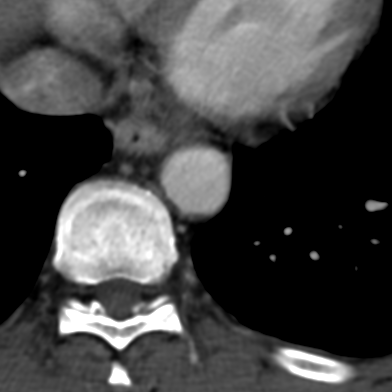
Axial CT angiogram image of the chest.
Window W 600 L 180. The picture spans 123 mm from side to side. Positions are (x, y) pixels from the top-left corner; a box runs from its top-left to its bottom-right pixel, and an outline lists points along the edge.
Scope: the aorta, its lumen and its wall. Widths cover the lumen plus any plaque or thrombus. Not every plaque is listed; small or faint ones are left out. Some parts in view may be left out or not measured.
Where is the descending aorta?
(158, 147)-(227, 218).
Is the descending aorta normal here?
Single lumen, without aneurysm or stenosis.
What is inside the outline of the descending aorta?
Contrast-filled lumen: near 260 HU. Non-calcified wall material: (170, 204), on the right posterior side.
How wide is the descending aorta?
Measuring 24 by 22 mm.